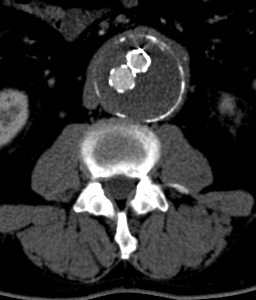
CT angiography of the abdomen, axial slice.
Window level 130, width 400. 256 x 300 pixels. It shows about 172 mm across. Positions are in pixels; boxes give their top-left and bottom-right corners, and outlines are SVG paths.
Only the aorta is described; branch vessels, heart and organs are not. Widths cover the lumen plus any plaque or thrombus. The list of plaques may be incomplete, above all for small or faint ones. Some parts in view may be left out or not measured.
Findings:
Abdominal aorta outline M146 34L153 35L164 42L170 53L183 69L184 87L179 101L164 117L155 120H146L143 118L117 114L104 98L95 92L93 83L101 57L115 39L120 36L130 37L143 36Z: aneurysm, 61 x 56 mm. Contrast-filled lumen: (x=122, y=78), on the right side; (x=137, y=61), on the anterior side. Non-calcified wall material: outline M131 36H142L145 39L159 44L161 50L166 48L177 62L180 71V92L174 104L166 112L160 113L154 117L137 118L115 110L106 102L98 86L96 71L102 55L115 43L121 42Z. Calcified plaque: (x=153, y=38), along the anterior wall.
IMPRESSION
Aneurysm of the abdominal aorta. Calcified and non-calcified wall material.